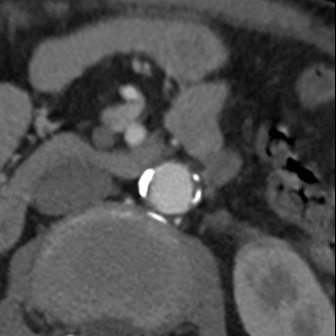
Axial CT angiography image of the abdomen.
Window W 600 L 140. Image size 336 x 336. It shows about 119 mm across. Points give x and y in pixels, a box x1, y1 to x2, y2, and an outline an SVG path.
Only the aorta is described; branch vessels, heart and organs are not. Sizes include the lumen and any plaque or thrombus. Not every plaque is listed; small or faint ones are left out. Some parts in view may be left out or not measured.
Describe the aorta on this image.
Abdominal aorta x1=140 y1=161 x2=202 y2=214: no aneurysm, dissection or stenosis, about 18 mm wide, cut at a slant. Contrast-filled lumen: about 240 HU. Wall calcification: (x=143, y=184), on the right side; (x=198, y=194), along the left wall.